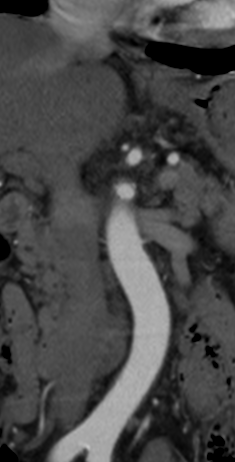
Coronal CT angiography reformat of the abdominal aorta.
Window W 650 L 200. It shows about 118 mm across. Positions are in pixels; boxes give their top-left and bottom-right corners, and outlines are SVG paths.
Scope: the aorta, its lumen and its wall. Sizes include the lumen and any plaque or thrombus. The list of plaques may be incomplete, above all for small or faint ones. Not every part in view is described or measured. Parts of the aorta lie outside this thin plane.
FINDINGS
Abdominal aorta outline M116 209H126V213L130 214L141 242V249L159 282L168 311L166 345L160 364L148 387L120 428L112 445H60L70 433H73L93 414L114 388L133 350L134 308L115 270L109 249V222Z: single lumen, without aneurysm or stenosis, up to about 17 mm wide on this picture.
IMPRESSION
No aneurysm, dissection or stenosis here.